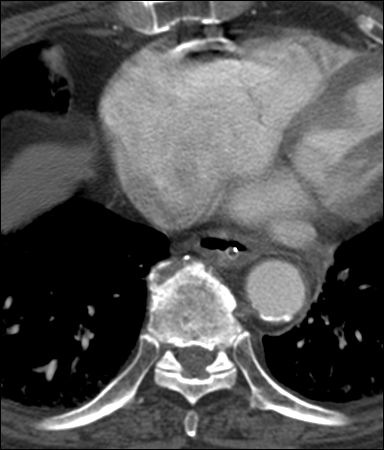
Axial CT angiogram image of the chest.
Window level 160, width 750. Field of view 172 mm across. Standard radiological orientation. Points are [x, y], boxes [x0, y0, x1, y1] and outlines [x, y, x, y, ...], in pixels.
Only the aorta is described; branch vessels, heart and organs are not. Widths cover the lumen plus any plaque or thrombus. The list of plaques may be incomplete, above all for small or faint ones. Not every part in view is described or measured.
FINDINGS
Descending thoracic aorta outline [268, 260, 284, 260, 299, 267, 309, 285, 309, 301, 305, 311, 295, 321, 284, 326, 269, 326, 253, 318, 243, 300, 243, 285, 248, 274, 258, 264]: no aneurysm, dissection or stenosis, 30 x 30 mm. Patent lumen: outline [269, 261, 290, 264, 297, 270, 302, 281, 302, 305, 292, 315, 264, 314, 249, 297, 249, 273], about 280 HU. Non-calcified plaque or thrombus: [253, 312], on the right posterior side; [299, 313], along the left wall. Calcified plaque: [286, 317], on the posterior side.
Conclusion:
No aneurysm, dissection or stenosis here. Atherosclerosis, with calcified plaque and non-calcified plaque or thrombus.